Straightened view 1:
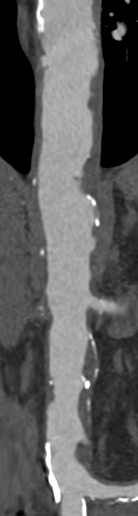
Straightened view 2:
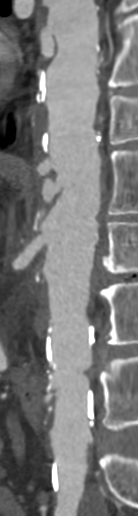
Straightened (curved planar) CT angiography reformats of the aorta in two planes at right angles.
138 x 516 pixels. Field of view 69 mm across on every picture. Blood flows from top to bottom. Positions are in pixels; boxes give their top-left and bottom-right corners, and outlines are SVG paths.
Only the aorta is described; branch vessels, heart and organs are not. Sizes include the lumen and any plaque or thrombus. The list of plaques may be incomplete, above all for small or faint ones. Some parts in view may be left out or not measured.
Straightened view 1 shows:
Aorta from the descending thoracic part to the abdominal part: x1=32 y1=0 x2=103 y2=316
- finding: mild dilatation in the descending part
- size: greatest width here about 32 mm
- patent lumen: outline M46 0H91L92 39L97 49L86 103L91 145L82 175L73 177L93 209L88 288L94 298L80 315H53L46 292L47 239L38 197L42 95L48 67L41 64L46 54L42 42Z, about 310 HU
- non-calcified wall material: outline M38 59L45 69L41 95L42 143L39 156H35L36 134L39 130L36 126L38 123L36 105L39 100L36 89L38 81L36 61Z; outline M99 62L103 64L99 93L102 135L95 160L100 178L94 183L95 187L81 189L77 179L83 175L84 162L93 154L92 115L95 112H91L87 103L91 77Z; outline M92 0L100 2V16L96 21L92 16Z
- wall calcification: (x=40, y=6); (x=42, y=252); (x=97, y=222)
Abdominal aorta: x1=44 y1=315 x2=98 y2=515
- finding: luminal narrowing
- size: greatest width here about 25 mm
- patent lumen: outline M81 315L85 316L87 342L79 373L83 385L76 407L85 438L77 441L73 455L88 474L76 488L66 514L62 515L64 488L55 474L52 439L46 432L48 407L55 400L53 373L50 371V330L54 316Z
- non-calcified wall material: (x=47, y=359); (x=83, y=452); (x=89, y=364)
- wall calcification: (x=52, y=480); (x=87, y=384)
Conclusion:
Mild dilatation of the descending thoracic aorta. Stenosis of the abdominal aorta. Calcified plaque and non-calcified plaque or thrombus.